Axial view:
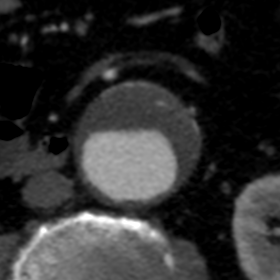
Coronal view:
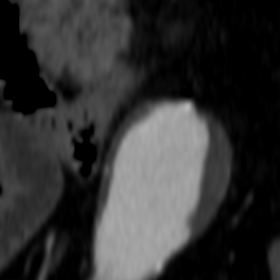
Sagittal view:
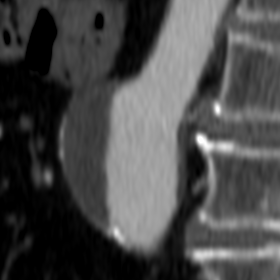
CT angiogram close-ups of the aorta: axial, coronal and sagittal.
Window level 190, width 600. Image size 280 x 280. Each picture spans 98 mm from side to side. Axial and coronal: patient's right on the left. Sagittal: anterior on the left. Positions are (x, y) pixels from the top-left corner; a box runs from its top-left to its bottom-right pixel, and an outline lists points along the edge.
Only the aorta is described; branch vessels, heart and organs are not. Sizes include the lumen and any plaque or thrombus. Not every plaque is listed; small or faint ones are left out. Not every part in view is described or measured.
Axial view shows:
Abdominal aorta (74, 84)-(200, 204): aneurysm, diameter about 43 mm. Contrast-filled lumen: (130, 165), on the posterior side, about 260 HU. Non-calcified wall material: (134, 109), on the anterior side.
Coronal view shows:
Abdominal aorta (92, 102)-(231, 279): aneurysmal dilatation, greatest width here about 41 mm. Contrast-filled lumen: (153, 188). Non-calcified wall material: (123, 132); (214, 174).
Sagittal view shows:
Abdominal aorta (143, 0)-(226, 76): not aneurysmal, dissected or narrowed, greatest width here about 17 mm.
Abdominal aorta (61, 73)-(198, 251): aneurysmal dilatation, greatest width here about 41 mm. Contrast-filled lumen: (143, 157). Non-calcified wall material: (87, 139).
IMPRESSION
Aneurysm of the abdominal aorta. Non-calcified plaque or thrombus.